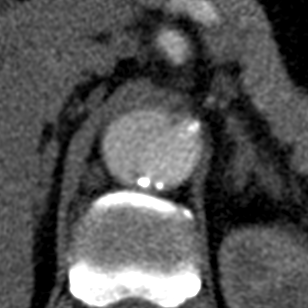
CT angiography of the aorta, axial slice.
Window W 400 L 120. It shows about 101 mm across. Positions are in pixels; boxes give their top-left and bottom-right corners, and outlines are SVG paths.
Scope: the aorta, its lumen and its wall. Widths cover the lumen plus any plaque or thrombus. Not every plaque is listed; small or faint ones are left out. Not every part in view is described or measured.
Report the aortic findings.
Aorta outline M139 112H165L195 126L197 155L191 170L181 180L168 184H131L119 178L108 165L106 137L110 129L125 116Z: dissection, with two lumens, measuring 31 by 24 mm. True lumen: (x=169, y=161), along the left posterior wall, about 180 HU. False lumen: outline M139 112H158L164 122L166 115L171 114L180 123L165 128L161 140L148 151L138 178L122 179L108 165L106 137L119 120Z, on the right anterior side, near 150 HU. Wall calcification: (x=191, y=128), on the left anterior side.